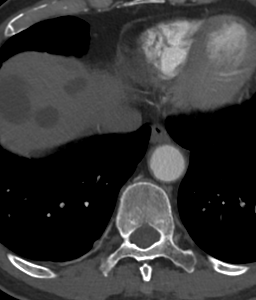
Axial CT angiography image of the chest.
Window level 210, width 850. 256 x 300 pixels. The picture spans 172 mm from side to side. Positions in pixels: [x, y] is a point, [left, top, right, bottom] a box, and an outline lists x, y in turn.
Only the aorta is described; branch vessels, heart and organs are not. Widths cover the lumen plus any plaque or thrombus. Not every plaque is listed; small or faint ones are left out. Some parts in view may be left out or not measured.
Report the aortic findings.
Descending thoracic aorta outline [154, 145, 173, 147, 181, 155, 183, 168, 180, 174, 174, 179, 163, 180, 150, 171, 147, 164, 147, 156, 150, 148]: single lumen, without aneurysm or stenosis, measuring 26 by 23 mm. Lumen: about 300 HU. Non-calcified wall material: outline [154, 145, 159, 146, 151, 156, 149, 167, 147, 164, 147, 156, 150, 148], on the right anterior side, about 50 HU.